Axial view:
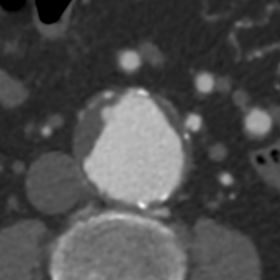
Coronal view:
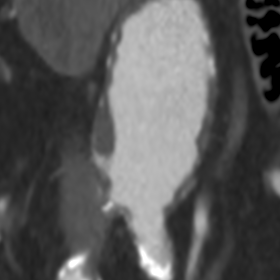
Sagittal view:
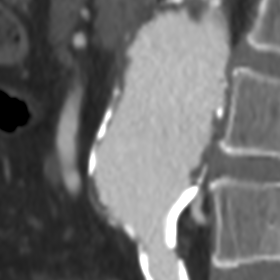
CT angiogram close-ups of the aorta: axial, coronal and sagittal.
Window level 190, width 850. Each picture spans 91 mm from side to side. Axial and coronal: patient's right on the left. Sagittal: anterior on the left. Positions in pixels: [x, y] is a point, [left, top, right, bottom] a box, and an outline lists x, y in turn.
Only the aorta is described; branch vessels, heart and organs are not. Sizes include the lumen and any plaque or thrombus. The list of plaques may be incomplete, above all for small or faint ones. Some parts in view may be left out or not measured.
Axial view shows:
[{"segment": "abdominal aorta", "location": "[74, 87, 191, 206]", "finding": "aneurysm", "size": "about 38 mm across", "contrast-filled lumen": "[137, 156]", "non-calcified wall material": "outline [118, 89, 122, 89, 123, 94, 114, 105, 100, 110, 104, 120, 102, 131, 80, 163, 74, 149, 78, 121, 94, 101, 114, 97], along the right anterior wall; outline [149, 91, 172, 106, 187, 133, 191, 162, 185, 176, 181, 175, 181, 139, 148, 95], along the left anterior wall", "calcified plaque": "[142, 205], along the posterior wall; [164, 196], along the left posterior wall"}]
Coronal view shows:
[{"segment": "abdominal aorta", "location": "[85, 0, 217, 209]", "finding": "aneurysmal", "size": "up to about 36 mm wide on this picture", "contrast-filled lumen": "[159, 87]", "non-calcified wall material": "[104, 139]; [207, 130]"}]
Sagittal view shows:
[{"segment": "abdominal aorta", "location": "[80, 0, 229, 228]", "finding": "aneurysm", "size": "greatest width here about 37 mm", "non-calcified wall material": "[120, 66]; [197, 9]", "calcified plaque": "[92, 162]; [187, 196]; [219, 112]"}]
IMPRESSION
Aneurysm of the abdominal aorta. Calcified and non-calcified wall material.